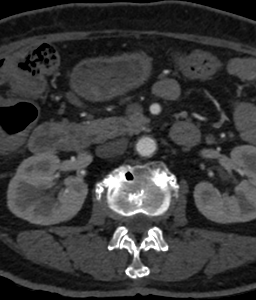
Axial CT angiogram image of the abdomen.
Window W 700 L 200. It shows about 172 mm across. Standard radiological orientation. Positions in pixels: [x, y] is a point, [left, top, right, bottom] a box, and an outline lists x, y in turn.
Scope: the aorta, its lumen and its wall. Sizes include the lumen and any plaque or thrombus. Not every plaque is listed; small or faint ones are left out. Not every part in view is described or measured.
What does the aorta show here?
Abdominal aorta [137, 138, 154, 155]: not aneurysmal, dissected or narrowed, diameter about 12 mm.